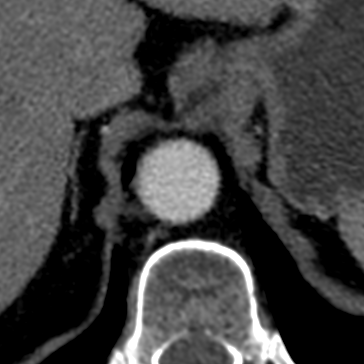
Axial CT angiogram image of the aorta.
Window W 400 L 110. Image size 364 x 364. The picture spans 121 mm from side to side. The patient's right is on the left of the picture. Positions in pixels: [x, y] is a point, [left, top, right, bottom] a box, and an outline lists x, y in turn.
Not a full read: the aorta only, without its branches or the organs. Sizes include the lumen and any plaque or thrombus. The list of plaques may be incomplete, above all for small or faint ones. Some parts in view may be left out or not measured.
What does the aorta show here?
Aorta outline [170, 142, 191, 142, 199, 146, 215, 166, 217, 185, 211, 203, 186, 220, 161, 218, 140, 193, 144, 160]: not aneurysmal, dissected or narrowed, diameter about 26 mm. Patent lumen: near 180 HU.